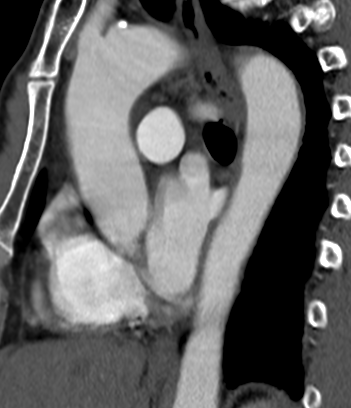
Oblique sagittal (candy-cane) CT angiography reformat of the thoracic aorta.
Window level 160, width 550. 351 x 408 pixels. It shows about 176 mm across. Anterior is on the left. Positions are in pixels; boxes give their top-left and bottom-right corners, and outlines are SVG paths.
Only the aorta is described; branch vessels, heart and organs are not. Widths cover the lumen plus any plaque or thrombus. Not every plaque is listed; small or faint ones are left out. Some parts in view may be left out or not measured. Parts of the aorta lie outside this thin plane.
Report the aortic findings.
Aorta from the ascending part to the arch: x1=65 y1=24 x2=179 y2=183
- finding: mild dilatation in the arch
- size: up to about 38 mm wide on this picture
- wall calcification: (x=123, y=24)
Aorta from the descending thoracic part to the diaphragm: outline M258 54L274 59L284 67L293 82L300 119L296 147L238 268L232 295L219 322L216 407H173L187 344L198 322L207 255L215 230L234 195L230 185L234 173L243 162L248 106L240 71L251 57Z
- finding: not aneurysmal, dissected or narrowed
- size: up to about 26 mm wide on this picture
- non-calcified wall material: outline M239 164L242 165L239 181L235 188H232L230 185Z, near 80 HU